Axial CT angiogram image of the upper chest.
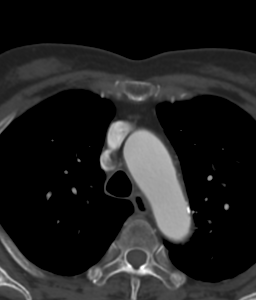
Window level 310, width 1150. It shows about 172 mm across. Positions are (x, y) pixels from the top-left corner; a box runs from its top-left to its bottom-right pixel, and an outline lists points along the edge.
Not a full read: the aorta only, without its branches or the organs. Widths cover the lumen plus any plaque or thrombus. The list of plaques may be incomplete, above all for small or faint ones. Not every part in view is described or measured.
Findings:
Aortic arch outline (136, 130) (146, 130) (157, 137) (171, 158) (184, 199) (188, 203) (191, 211) (189, 232) (182, 239) (175, 240) (169, 238) (159, 229) (147, 198) (127, 167) (123, 149) (128, 137): single lumen, without aneurysm or stenosis, seen along its length, about 29 mm in width. Wall calcification: (188, 210).
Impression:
No aneurysm, dissection or stenosis here. Atherosclerosis, with calcified plaque.